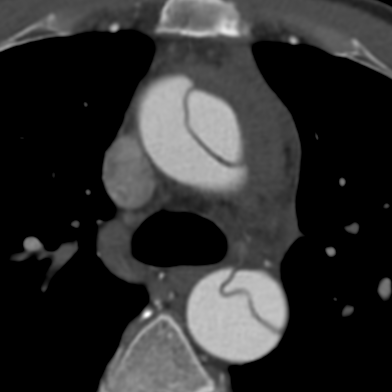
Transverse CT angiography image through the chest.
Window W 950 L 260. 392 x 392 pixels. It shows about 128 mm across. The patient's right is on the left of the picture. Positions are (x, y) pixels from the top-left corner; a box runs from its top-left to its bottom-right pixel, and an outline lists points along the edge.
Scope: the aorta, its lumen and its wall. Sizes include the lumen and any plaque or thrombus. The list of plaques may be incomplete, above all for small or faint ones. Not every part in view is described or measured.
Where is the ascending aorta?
(140, 68)-(279, 196).
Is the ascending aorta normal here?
Dissection.
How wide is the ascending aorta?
Short axis about 39 mm (oblique cut).
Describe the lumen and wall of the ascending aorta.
True lumen: outline (190, 91) (213, 95) (233, 111) (240, 133) (240, 156) (234, 162) (214, 153) (189, 128) (187, 99), near 470 HU. False lumen: outline (171, 76) (183, 76) (192, 83) (184, 101) (188, 132) (219, 163) (244, 168) (237, 184) (229, 188) (206, 188) (181, 182) (167, 174) (146, 151) (140, 133) (140, 105) (153, 84), on the right side, about 450 HU. Non-calcified plaque or thrombus: (259, 139), along the left wall.
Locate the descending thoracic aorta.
(187, 269)-(285, 361).
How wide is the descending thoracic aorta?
Diameter about 32 mm.
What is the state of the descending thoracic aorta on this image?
Dissection.
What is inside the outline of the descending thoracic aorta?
True lumen: (262, 294), along the left anterior wall. False lumen: outline (221, 269) (230, 270) (229, 276) (219, 282) (221, 295) (233, 294) (241, 298) (248, 309) (278, 335) (276, 342) (255, 359) (231, 361) (214, 355) (189, 332) (187, 303) (195, 284), along the right posterior wall, near 490 HU.
Stanford type A dissection, since it involves the ascending aorta.